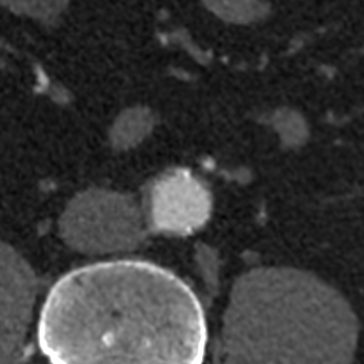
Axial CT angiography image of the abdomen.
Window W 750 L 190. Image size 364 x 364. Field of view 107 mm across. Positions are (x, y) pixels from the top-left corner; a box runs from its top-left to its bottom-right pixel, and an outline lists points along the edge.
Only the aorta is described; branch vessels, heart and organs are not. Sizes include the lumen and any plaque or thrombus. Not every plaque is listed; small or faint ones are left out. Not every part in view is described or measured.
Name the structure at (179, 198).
Lumen of the abdominal aorta.
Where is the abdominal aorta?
(140, 165)-(214, 232).
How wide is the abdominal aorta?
22 x 20 mm.
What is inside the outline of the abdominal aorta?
Lumen: outline (177, 172) (183, 172) (185, 178) (190, 176) (207, 193) (208, 216) (203, 221) (186, 221) (181, 216) (176, 230) (158, 229) (153, 220) (153, 189), about 310 HU. Non-calcified wall material: outline (167, 165) (173, 166) (174, 173) (152, 188) (153, 221) (148, 224) (140, 205) (140, 186) (147, 176), along the right wall; (197, 176), on the left anterior side.
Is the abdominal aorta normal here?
No aneurysm, dissection or stenosis.